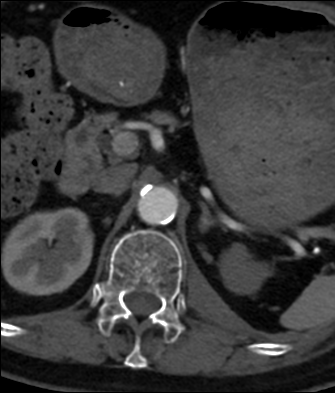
Transverse CT angiogram image through the abdomen.
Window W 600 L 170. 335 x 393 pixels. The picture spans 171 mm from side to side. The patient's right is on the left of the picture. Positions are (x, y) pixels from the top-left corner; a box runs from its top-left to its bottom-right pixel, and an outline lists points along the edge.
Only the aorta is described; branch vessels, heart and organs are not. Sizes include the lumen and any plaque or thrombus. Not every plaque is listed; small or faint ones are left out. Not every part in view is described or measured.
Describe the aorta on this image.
Abdominal aorta: outline (145, 185) (163, 186) (176, 195) (176, 212) (168, 223) (148, 223) (139, 214) (139, 191)
- finding: no aneurysm, dissection or stenosis
- size: 22 x 20 mm
- calcified plaque: (147, 188), on the right anterior side; (169, 219), on the left posterior side